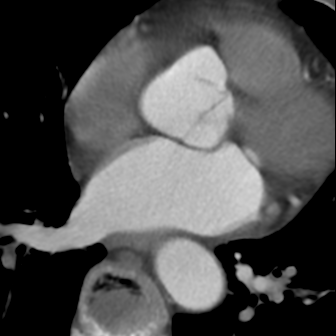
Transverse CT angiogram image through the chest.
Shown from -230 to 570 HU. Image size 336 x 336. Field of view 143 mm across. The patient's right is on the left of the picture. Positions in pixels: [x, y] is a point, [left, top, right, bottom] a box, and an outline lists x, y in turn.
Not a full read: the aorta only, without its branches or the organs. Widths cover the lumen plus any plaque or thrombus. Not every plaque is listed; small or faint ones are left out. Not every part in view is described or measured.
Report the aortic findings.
Proximal ascending aorta [141, 47, 231, 148]: slightly wide (borderline), with no dissection or stenosis, about 39 mm across.
Descending thoracic aorta [158, 240, 222, 307]: no aneurysm, dissection or stenosis, short axis about 24 mm (oblique cut).